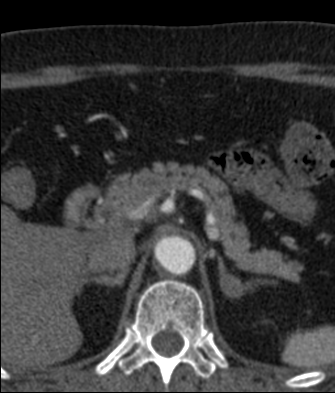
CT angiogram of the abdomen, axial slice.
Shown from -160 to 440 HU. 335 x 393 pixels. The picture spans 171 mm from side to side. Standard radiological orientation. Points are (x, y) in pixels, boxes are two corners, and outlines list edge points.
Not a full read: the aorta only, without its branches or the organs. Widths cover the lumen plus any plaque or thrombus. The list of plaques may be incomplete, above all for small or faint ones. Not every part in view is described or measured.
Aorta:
Abdominal aorta (155, 236)-(194, 273): no aneurysm, dissection or stenosis, diameter about 20 mm. Patent lumen: near 290 HU.
Conclusion:
No aneurysm, dissection or stenosis here.